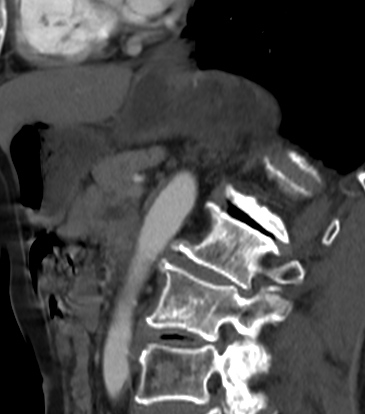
CT angiography of the abdomen, sagittal view.
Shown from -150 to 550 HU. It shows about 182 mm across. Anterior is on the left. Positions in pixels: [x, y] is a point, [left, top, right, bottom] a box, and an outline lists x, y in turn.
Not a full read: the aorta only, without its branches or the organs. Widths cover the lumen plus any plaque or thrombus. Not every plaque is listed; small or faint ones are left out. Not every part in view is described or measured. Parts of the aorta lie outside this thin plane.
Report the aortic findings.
Abdominal aorta outline [179, 173, 189, 173, 195, 182, 192, 209, 186, 214, 188, 219, 155, 259, 156, 265, 142, 278, 139, 297, 132, 304, 130, 362, 112, 360, 105, 363, 103, 352, 118, 308, 118, 294, 127, 283, 129, 261, 135, 256, 143, 221, 159, 192]: not aneurysmal, dissected or narrowed, up to about 18 mm wide on this picture. Non-calcified plaque or thrombus: [120, 296], near 90 HU.